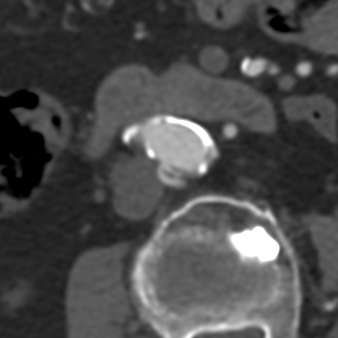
Axial CT angiogram image of the abdomen.
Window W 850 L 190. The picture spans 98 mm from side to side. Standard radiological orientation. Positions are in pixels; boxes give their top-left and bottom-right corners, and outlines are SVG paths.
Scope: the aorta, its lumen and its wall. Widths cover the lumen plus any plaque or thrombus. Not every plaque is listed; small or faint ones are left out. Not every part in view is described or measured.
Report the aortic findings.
Abdominal aorta: x1=144 y1=116 x2=214 y2=174
- finding: single lumen, without aneurysm or stenosis
- size: about 16 mm wide, cut at a slant
- patent lumen: (x=177, y=147), about 350 HU
- wall calcification: (x=151, y=153), on the right side; (x=197, y=129), along the left anterior wall